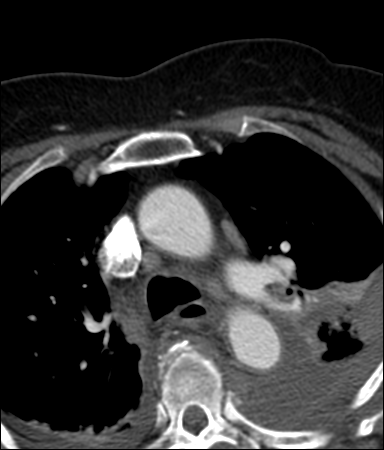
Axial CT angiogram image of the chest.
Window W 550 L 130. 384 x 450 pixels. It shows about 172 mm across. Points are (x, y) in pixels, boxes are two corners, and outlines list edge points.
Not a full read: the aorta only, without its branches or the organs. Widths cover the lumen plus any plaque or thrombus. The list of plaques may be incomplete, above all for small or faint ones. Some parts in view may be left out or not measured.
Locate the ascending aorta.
(140, 188)-(210, 255).
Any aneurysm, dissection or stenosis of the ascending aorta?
No aneurysm, dissection or stenosis.
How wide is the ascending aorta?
Short axis about 27 mm (oblique cut).
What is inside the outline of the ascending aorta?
Contrast-filled lumen: near 260 HU.
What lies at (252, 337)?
Contrast-filled lumen of the descending aorta.
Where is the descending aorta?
(230, 311)-(279, 368).
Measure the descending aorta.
Short axis about 20 mm (oblique cut).
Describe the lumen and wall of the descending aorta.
Contrast-filled lumen: near 260 HU.
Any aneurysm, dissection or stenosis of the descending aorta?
Not aneurysmal, dissected or narrowed.